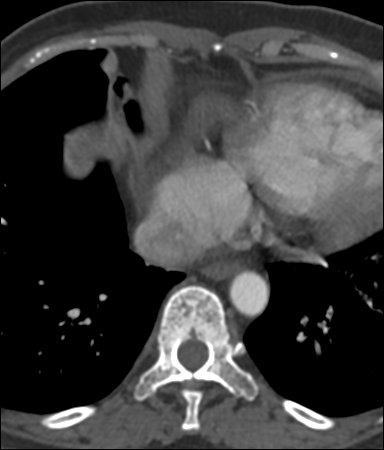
CT angiography of the chest, axial slice.
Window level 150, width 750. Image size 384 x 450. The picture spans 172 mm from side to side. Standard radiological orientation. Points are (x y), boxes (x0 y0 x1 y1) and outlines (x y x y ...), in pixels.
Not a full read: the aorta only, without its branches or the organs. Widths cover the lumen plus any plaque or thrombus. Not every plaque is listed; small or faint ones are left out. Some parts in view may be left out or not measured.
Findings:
Descending thoracic aorta (233 275 266 312): normal, 18 x 15 mm.
Conclusion:
Normal aorta here.